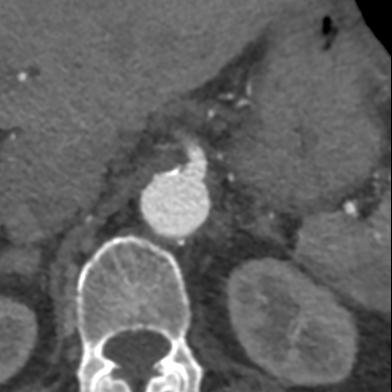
Axial CT angiography image of the aorta.
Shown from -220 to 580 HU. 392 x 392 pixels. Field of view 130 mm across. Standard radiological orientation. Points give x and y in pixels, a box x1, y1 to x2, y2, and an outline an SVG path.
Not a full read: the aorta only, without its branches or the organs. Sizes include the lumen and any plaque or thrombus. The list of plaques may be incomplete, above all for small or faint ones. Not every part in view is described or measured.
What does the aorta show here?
Aorta: x1=140 y1=165 x2=208 y2=240
- finding: not aneurysmal, dissected or narrowed
- size: measuring 25 by 22 mm
- patent lumen: near 390 HU
- wall calcification: (x=174, y=172), along the anterior wall